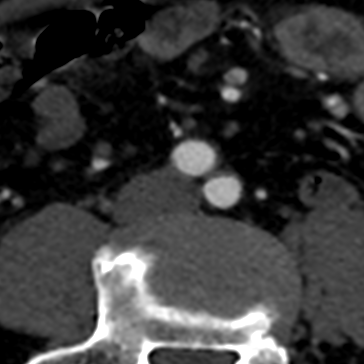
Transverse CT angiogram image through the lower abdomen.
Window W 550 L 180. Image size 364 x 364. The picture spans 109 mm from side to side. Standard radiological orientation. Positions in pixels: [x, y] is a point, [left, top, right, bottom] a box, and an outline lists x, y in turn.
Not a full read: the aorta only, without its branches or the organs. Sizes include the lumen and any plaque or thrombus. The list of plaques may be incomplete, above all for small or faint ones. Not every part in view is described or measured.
Findings:
Right iliac artery [174, 143, 213, 173]: single lumen, without aneurysm or stenosis, short axis about 9 mm (oblique cut).
Left iliac artery [206, 178, 238, 204]: not aneurysmal, dissected or narrowed, short axis about 8 mm (oblique cut).
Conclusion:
No aneurysm, dissection or stenosis here.